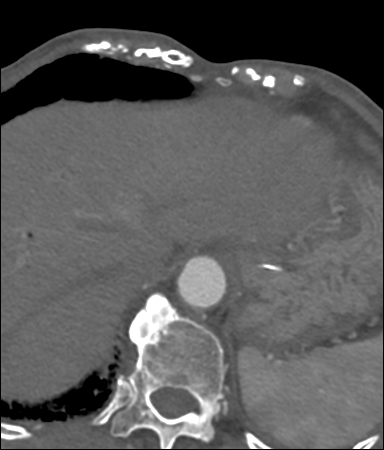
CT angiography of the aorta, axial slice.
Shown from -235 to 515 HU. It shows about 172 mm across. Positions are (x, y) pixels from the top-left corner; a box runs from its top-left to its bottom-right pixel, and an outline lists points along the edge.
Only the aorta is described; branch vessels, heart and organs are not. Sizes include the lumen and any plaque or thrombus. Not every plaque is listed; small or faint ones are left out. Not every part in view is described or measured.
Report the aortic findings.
Aorta: (176, 258)-(230, 312)
- finding: not aneurysmal, dissected or narrowed
- size: about 25 mm across
- lumen: outline (195, 258) (213, 261) (221, 270) (224, 279) (221, 296) (207, 305) (190, 303) (180, 291) (180, 276) (186, 264)
- non-calcified wall material: outline (224, 273) (227, 273) (230, 279) (230, 291) (227, 299) (217, 309) (196, 312) (182, 304) (179, 296) (195, 306) (205, 307) (215, 303) (224, 292), on the left posterior side